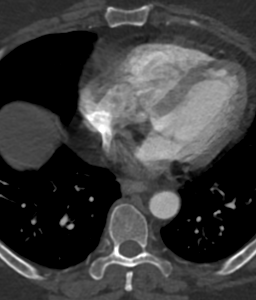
CT angiography of the chest, axial slice.
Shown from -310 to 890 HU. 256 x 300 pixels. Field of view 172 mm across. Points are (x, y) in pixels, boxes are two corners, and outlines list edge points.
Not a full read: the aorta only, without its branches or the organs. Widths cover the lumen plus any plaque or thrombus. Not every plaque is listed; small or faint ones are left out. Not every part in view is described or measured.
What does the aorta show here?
Descending thoracic aorta outline (163, 191) (172, 192) (178, 198) (176, 212) (167, 218) (155, 216) (149, 208) (151, 198) (155, 194): no aneurysm, dissection or stenosis, measuring 20 by 18 mm.